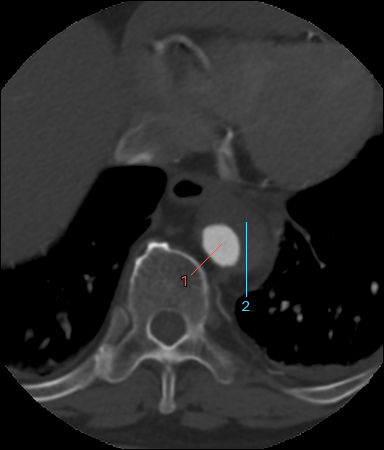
Transverse CT angiography image through the chest.
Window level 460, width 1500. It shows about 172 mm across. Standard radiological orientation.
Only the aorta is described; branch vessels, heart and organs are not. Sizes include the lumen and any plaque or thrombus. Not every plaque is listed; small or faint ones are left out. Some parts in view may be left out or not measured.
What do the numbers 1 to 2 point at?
1. True lumen of the descending thoracic aorta.
2. False lumen of the descending thoracic aorta.
Dissection of the descending thoracic aorta.